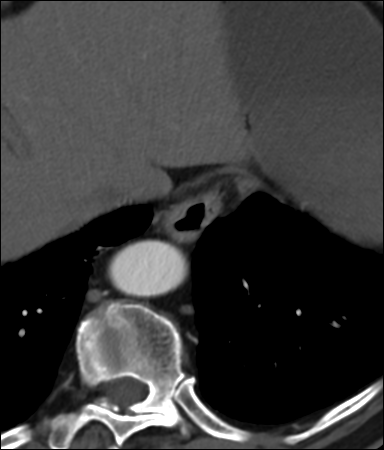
Axial CT angiogram image of the chest.
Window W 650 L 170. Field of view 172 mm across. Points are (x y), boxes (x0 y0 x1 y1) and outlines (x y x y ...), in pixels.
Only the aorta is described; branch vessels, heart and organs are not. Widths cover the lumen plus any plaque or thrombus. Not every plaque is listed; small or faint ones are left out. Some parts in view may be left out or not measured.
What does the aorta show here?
Descending thoracic aorta (111 242 183 294): single lumen, without aneurysm or stenosis, short axis about 24 mm (oblique cut).